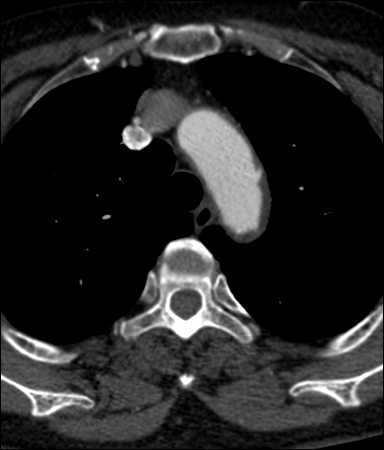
Axial CT angiogram image of the upper chest.
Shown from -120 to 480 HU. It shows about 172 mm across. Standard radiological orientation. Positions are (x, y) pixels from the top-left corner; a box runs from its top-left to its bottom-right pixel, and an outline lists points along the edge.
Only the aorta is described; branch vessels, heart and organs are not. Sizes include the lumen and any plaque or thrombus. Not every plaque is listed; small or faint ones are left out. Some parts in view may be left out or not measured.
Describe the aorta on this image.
Aortic arch: outline (194, 111) (217, 113) (240, 135) (260, 161) (269, 189) (270, 217) (266, 228) (258, 236) (242, 239) (227, 229) (206, 179) (194, 160) (180, 146) (180, 123)
- finding: not aneurysmal, dissected or narrowed
- size: seen along its length, about 25 mm in width
- patent lumen: near 300 HU
- non-calcified plaque or thrombus: (257, 162); outline (261, 175) (266, 177) (269, 189) (269, 221) (258, 236) (242, 239) (241, 233) (258, 227) (261, 210) (261, 191) (258, 182)